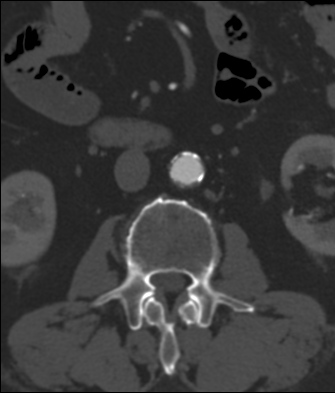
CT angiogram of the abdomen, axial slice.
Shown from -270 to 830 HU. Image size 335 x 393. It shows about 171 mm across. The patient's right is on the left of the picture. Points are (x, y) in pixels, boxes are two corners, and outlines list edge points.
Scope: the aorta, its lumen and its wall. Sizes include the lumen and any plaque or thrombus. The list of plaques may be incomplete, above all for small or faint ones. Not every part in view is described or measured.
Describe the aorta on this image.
Abdominal aorta outline (183, 151) (195, 153) (202, 161) (203, 177) (198, 184) (179, 186) (170, 177) (170, 161): single lumen, without aneurysm or stenosis, diameter about 18 mm. Contrast-filled lumen: outline (181, 154) (190, 156) (193, 160) (198, 158) (202, 165) (203, 172) (199, 173) (195, 178) (196, 181) (190, 185) (182, 186) (170, 177) (172, 160), near 440 HU. Calcified plaque: (195, 156), along the anterior wall; (200, 178), on the left posterior side.